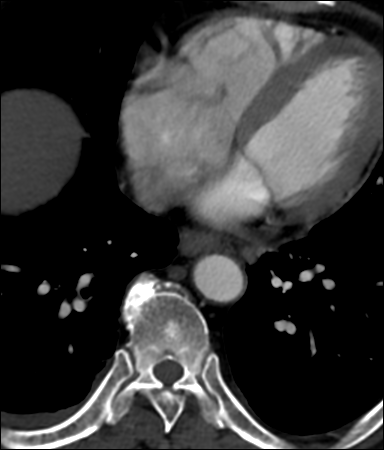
Transverse CT angiogram image through the chest.
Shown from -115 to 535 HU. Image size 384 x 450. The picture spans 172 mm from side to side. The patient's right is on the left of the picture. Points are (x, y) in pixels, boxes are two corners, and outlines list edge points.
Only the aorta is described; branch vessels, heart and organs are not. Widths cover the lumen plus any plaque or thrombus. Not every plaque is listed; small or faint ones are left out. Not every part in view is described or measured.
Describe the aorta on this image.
Descending thoracic aorta (197, 257)-(240, 299): no aneurysm, dissection or stenosis, about 20 mm across.